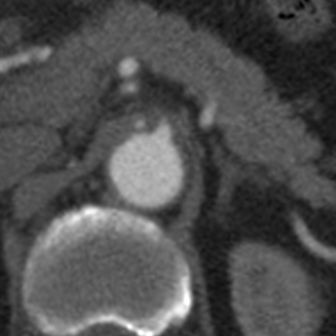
Axial CT angiogram image of the aorta.
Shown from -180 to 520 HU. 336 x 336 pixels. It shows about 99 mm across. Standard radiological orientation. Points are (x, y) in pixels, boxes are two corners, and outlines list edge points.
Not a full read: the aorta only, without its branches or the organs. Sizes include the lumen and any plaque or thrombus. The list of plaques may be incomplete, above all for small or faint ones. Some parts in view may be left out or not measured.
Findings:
Aorta (109, 130)-(181, 206): single lumen, without aneurysm or stenosis, 22 x 21 mm.
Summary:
No aneurysm, dissection or stenosis here.